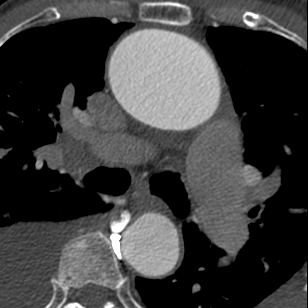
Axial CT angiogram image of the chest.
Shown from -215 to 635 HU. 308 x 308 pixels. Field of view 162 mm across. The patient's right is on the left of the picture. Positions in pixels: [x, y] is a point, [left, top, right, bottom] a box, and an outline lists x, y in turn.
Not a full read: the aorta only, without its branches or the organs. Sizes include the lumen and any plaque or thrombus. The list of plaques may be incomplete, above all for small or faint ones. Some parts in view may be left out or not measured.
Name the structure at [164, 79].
Patent lumen of the ascending aorta.
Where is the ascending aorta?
[108, 29, 219, 130].
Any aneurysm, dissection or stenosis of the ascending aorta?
Aneurysmal dilatation.
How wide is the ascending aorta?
Short axis about 51 mm (oblique cut).
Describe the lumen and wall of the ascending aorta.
Patent lumen: about 390 HU.
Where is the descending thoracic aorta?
[119, 213, 178, 275].
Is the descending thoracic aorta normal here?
Wider than usual; no dissection or stenosis.
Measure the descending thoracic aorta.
Diameter about 32 mm.
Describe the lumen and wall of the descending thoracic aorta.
Patent lumen: about 330 HU.